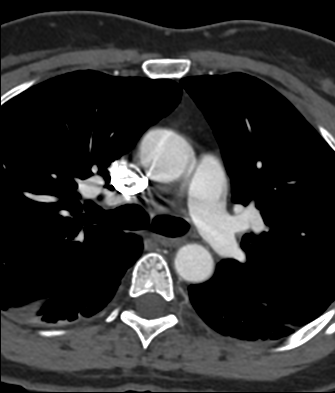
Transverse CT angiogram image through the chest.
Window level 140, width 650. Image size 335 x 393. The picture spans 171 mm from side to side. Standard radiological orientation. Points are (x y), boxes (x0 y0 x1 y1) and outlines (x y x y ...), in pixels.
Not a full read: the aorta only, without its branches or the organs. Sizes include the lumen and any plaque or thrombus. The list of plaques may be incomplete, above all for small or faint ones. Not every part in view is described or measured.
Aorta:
Ascending aorta outline (151 130 171 130 189 144 197 161 197 168 190 176 172 181 157 181 148 176 144 166 140 163 140 146 144 136): not aneurysmal, dissected or narrowed, measuring 31 by 26 mm. Patent lumen: near 310 HU.
Descending thoracic aorta outline (187 244 201 245 209 252 213 260 213 268 205 279 188 281 177 273 174 258 178 250): single lumen, without aneurysm or stenosis, diameter about 20 mm. Patent lumen: about 320 HU.
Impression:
No aneurysm, dissection or stenosis here.